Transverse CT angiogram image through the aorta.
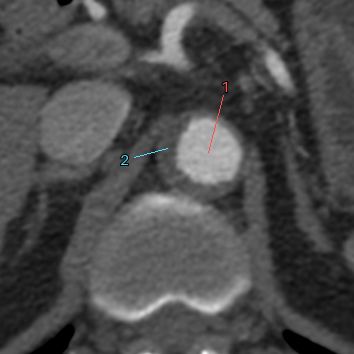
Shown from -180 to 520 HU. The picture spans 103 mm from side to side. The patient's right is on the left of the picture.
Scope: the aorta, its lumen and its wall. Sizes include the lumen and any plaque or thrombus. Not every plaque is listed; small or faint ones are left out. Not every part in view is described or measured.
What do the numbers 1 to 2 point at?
1. Contrast-filled lumen of the aorta.
2. Non-calcified wall material in the aorta.
No aneurysm, dissection or stenosis here. Non-calcified plaque or thrombus.